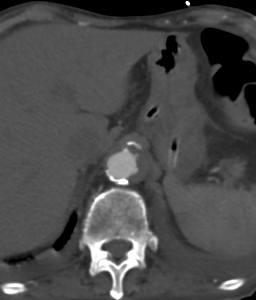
Transverse CT angiogram image through the aorta.
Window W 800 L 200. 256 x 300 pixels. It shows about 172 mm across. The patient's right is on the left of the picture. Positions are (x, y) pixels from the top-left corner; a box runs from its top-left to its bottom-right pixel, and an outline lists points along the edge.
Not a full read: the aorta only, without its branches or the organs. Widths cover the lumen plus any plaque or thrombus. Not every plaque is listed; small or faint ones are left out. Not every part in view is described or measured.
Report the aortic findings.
Aorta (105, 141)-(148, 185): luminal narrowing, about 29 mm across. Contrast-filled lumen: outline (120, 152) (123, 154) (127, 152) (135, 156) (134, 161) (137, 169) (127, 177) (114, 176) (110, 173) (107, 165) (109, 158), taking 40% of the vessel's area, about 300 HU. Non-calcified wall material: outline (115, 148) (120, 148) (120, 151) (111, 155) (106, 165) (106, 155), along the right anterior wall; outline (130, 146) (133, 146) (137, 151) (142, 150) (142, 156) (148, 164) (147, 172) (135, 182) (130, 182) (128, 177) (137, 171) (135, 159) (136, 156) (139, 155) (137, 153) (132, 154), along the left wall. Calcified plaque: (123, 181), on the right posterior side.